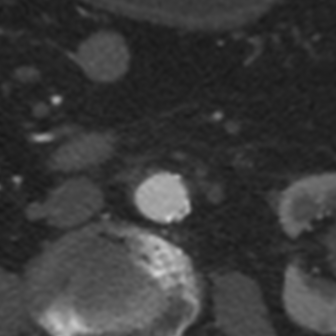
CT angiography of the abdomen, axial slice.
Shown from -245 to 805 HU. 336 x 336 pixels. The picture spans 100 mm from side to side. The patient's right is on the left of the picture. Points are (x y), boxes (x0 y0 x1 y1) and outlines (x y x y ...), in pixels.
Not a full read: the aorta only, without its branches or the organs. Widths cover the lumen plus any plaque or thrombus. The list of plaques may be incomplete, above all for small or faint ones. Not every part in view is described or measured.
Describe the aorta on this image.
Abdominal aorta: (138 175 189 220)
- finding: single lumen, without aneurysm or stenosis
- size: measuring 16 by 14 mm
- lumen: near 420 HU